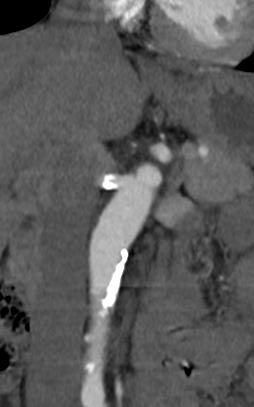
Coronal CT angiography reformat of the abdominal aorta.
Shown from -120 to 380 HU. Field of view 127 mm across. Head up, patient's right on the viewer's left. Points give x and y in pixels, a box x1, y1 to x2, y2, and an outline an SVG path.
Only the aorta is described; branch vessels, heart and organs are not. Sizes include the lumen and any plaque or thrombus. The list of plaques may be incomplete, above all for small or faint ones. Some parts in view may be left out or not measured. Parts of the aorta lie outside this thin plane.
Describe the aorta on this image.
Abdominal aorta outline M139 169L150 174L151 199L138 230L126 247L128 253L119 274L115 300L111 312L105 315L100 368H95L87 363L92 359L91 335L96 326V296L91 290L92 239L103 212L119 192L125 177H135Z: no aneurysm, dissection or stenosis, up to about 19 mm wide on this picture. Calcified plaque: (x=124, y=254).